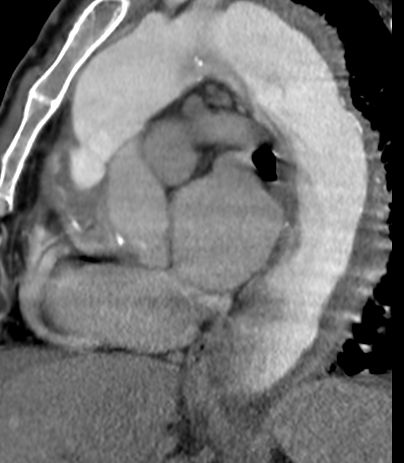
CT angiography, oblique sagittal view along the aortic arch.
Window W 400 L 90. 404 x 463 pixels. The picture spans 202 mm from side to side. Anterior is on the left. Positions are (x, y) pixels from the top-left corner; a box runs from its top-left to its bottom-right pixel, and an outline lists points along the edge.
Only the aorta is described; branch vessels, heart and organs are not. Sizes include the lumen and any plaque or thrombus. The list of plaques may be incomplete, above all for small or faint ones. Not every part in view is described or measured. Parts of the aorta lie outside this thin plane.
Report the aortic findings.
Aorta from the ascending part to the arch outline (192, 4) (195, 54) (191, 85) (150, 115) (137, 136) (138, 154) (159, 183) (164, 202) (101, 202) (106, 200) (106, 187) (76, 190) (70, 171) (70, 151) (80, 146) (73, 130) (74, 77) (93, 56) (132, 33) (147, 13) (178, 16): dissected, with a true and a false lumen, up to about 40 mm wide on this picture. True lumen: (130, 179), about 120 HU. False lumen: outline (189, 9) (193, 10) (194, 51) (177, 59) (181, 62) (177, 69) (190, 84) (150, 114) (144, 127) (104, 164) (105, 173) (96, 185) (77, 190) (70, 171) (70, 152) (80, 147) (73, 130) (74, 77) (97, 53) (129, 36) (143, 18) (167, 16) (171, 21), about 180 HU.
Aorta from the arch to the descending thoracic part (192, 0)-(381, 396): aneurysm with dissection, greatest width here about 50 mm. True lumen: outline (206, 53) (215, 59) (214, 63) (222, 63) (230, 71) (225, 80) (220, 80) (210, 72) (200, 80) (192, 81) (194, 63) (199, 60) (201, 66) (204, 62) (203, 55); outline (231, 79) (241, 83) (244, 88) (243, 95) (238, 94) (231, 87) (229, 83). False lumen: (237, 363); (286, 77). Wall calcification: (201, 63); (357, 124).
Stanford type A dissection, since it involves the ascending aorta.